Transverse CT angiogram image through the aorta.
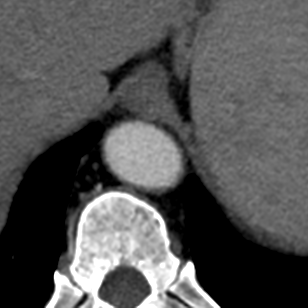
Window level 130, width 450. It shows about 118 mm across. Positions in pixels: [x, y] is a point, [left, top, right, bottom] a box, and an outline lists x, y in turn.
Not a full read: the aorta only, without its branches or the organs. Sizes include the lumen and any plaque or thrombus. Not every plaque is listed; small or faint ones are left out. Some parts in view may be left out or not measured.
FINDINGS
Aorta [108, 125, 186, 189]: single lumen, without aneurysm or stenosis, short axis about 22 mm (oblique cut). Non-calcified plaque or thrombus: [181, 172], on the left side, about 70 HU.
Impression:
No aneurysm, dissection or stenosis here. Atherosclerosis, with non-calcified plaque or thrombus.